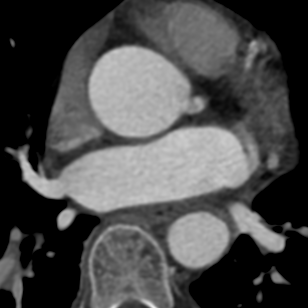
Axial CT angiography image of the chest.
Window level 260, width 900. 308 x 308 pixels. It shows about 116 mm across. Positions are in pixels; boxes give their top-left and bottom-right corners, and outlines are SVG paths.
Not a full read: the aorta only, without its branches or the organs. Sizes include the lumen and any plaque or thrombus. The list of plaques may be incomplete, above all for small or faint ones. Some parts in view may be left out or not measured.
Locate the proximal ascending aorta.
x1=87 y1=45 x2=191 y2=137.
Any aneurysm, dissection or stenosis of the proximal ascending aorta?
Slightly wide (borderline), with no dissection or stenosis.
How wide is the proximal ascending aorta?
About 37 mm across.
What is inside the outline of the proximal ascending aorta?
Lumen: near 440 HU.
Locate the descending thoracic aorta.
x1=167 y1=212 x2=228 y2=268.
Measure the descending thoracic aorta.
Measuring 24 by 21 mm.
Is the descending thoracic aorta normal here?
Single lumen, without aneurysm or stenosis.
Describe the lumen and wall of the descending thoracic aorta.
Lumen: near 410 HU.